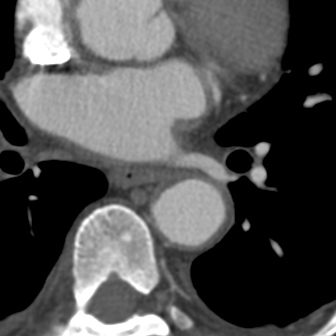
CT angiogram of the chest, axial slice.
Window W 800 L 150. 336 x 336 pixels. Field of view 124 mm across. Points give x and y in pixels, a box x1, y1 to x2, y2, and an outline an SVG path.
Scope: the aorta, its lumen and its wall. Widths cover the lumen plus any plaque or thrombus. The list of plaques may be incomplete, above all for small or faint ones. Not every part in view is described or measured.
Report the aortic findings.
Descending aorta: x1=153 y1=172 x2=229 y2=249
- finding: non-enhancing wall thickening beside the lumen
- size: measuring 30 by 28 mm
- contrast-filled lumen: outline M188 179H198L211 185L219 193L224 207V216L217 229L195 245L173 242L160 229L153 213V205L168 188Z, taking 70% of the vessel's area, near 290 HU
- wall thickening: outline M180 172L208 174L228 194V227L216 242L202 249L195 246L206 241L218 229L225 216V207L220 193L198 178H188L168 187L155 200L154 195L160 185Z, along the left anterior wall, about 50 HU